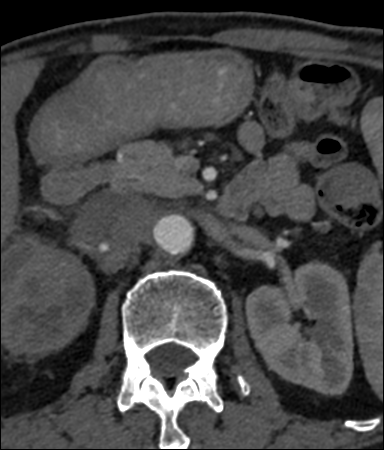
Axial CT angiography image of the abdomen.
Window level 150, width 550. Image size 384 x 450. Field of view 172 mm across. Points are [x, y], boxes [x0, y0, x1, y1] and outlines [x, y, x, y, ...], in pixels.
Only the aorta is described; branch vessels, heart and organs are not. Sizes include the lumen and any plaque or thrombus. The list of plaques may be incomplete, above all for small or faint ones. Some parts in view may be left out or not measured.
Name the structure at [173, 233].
Patent lumen of the abdominal aorta.
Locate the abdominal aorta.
[155, 216, 189, 252].
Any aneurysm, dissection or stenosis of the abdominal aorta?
Not aneurysmal, dissected or narrowed.
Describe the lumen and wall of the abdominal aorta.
Patent lumen: about 230 HU.
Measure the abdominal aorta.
Measuring 16 by 15 mm.